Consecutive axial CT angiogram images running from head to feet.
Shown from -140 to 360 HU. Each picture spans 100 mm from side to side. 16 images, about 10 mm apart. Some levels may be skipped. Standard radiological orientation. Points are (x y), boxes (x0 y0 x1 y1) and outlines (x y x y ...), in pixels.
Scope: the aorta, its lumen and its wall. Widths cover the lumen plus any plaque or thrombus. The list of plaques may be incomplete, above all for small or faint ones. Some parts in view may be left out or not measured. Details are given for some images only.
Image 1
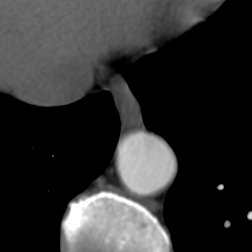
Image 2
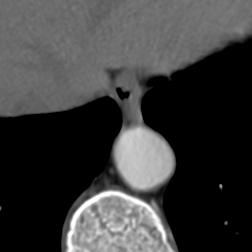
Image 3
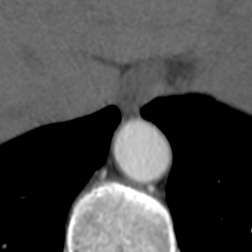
Image 1. Aorta (118 134 173 193): single lumen, without aneurysm or stenosis, 24 x 21 mm.
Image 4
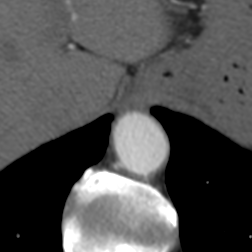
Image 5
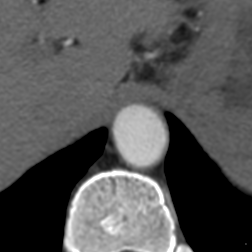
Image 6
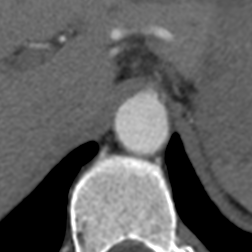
Image 6. Aorta (117 94 165 150): not aneurysmal, dissected or narrowed, measuring 23 by 19 mm.
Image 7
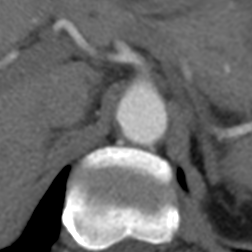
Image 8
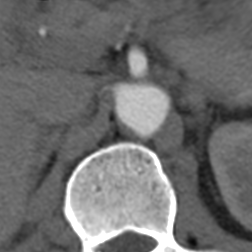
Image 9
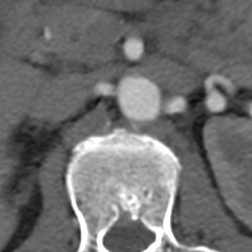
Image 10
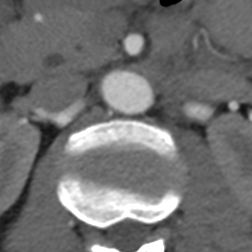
Image 9. Abdominal aorta (120 79 158 118): no aneurysm, dissection or stenosis, diameter about 16 mm.
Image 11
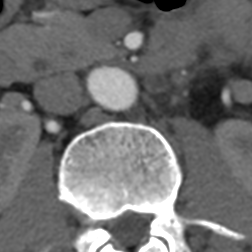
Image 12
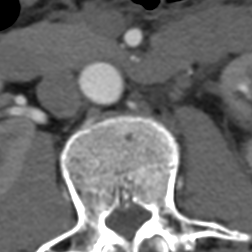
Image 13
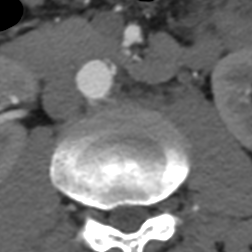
Image 11. Abdominal aorta (90 69 134 106): single lumen, without aneurysm or stenosis, short axis about 15 mm (oblique cut).
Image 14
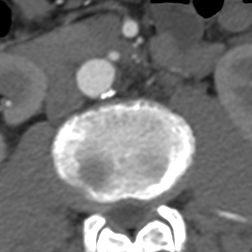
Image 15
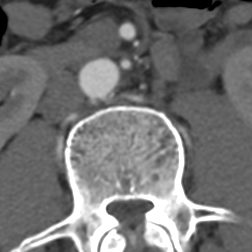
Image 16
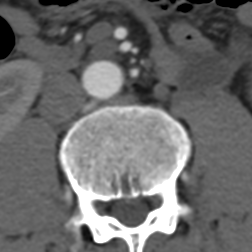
Image 14. Abdominal aorta (78 60 119 95): single lumen, without aneurysm or stenosis, 17 x 14 mm. Non-calcified plaque or thrombus: (115 83), along the left wall.
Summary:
No aneurysm, dissection or stenosis on these images. Atherosclerosis, with non-calcified plaque or thrombus.